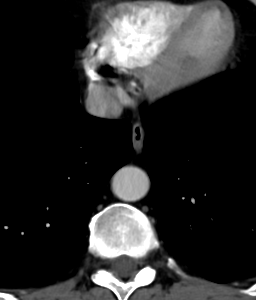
CT angiogram of the chest, axial slice.
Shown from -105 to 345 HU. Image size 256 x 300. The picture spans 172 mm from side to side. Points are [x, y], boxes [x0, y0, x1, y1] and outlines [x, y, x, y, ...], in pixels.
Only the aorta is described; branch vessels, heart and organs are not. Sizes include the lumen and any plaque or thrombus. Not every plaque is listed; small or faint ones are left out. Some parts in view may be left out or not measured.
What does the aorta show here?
Descending aorta: [114, 168, 147, 199]
- finding: no aneurysm, dissection or stenosis
- size: diameter about 22 mm
- lumen: about 200 HU